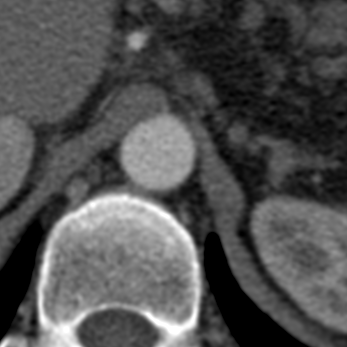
Axial CT angiography image of the aorta.
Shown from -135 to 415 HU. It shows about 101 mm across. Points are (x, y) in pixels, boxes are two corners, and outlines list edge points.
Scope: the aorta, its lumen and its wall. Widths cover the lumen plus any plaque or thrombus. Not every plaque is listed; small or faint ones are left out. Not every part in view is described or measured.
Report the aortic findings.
Aorta: (122, 117)-(192, 188)
- finding: unremarkable
- size: measuring 22 by 20 mm
- contrast-filled lumen: about 210 HU